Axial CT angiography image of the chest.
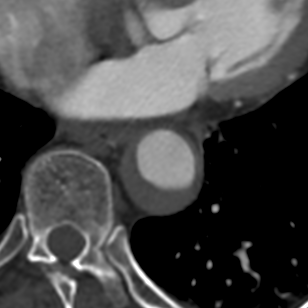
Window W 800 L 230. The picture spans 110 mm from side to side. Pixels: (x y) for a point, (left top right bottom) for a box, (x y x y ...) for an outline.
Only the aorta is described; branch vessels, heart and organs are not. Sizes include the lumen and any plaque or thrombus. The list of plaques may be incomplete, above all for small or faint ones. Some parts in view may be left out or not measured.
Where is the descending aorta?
Outline (157 129 169 129 178 134 199 159 199 181 195 189 187 199 174 206 147 204 134 194 127 182 127 159 131 151 148 132).
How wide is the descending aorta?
28 x 26 mm.
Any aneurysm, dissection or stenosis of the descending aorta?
Dissection.
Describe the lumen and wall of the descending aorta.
True lumen: (165 159), along the anterior wall. False lumen: outline (133 149 137 151 139 171 159 187 183 187 197 174 199 181 191 195 174 206 151 206 139 199 127 182 127 159), along the posterior wall, about 60 HU.